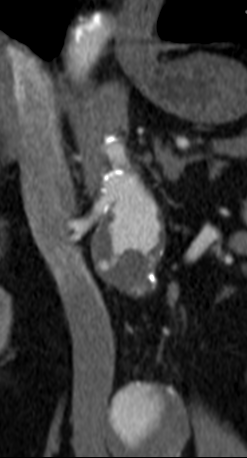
Coronal CT angiogram reformat of the abdominal aorta.
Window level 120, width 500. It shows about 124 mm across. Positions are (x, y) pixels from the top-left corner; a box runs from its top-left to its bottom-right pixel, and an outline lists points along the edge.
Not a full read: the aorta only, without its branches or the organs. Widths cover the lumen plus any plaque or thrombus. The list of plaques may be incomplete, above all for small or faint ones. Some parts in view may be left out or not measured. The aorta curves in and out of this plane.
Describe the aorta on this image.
Aorta from the descending thoracic part to the diaphragm: outline (98, 6) (105, 9) (104, 15) (108, 19) (109, 32) (100, 44) (103, 47) (99, 48) (88, 66) (92, 70) (68, 70) (73, 63) (73, 58) (69, 55) (69, 46) (72, 44) (66, 42) (66, 39) (72, 37) (73, 26) (80, 16) (91, 13)
- finding: single lumen, without dissection or stenosis; this cut does not show the true width
- size: cut off-center by this plane
- contrast-filled lumen: outline (102, 21) (107, 22) (109, 32) (88, 67) (76, 70) (69, 50) (69, 47) (73, 45) (73, 39) (82, 36) (85, 29) (92, 31)
- calcified plaque: (96, 19)
Abdominal aorta: outline (118, 151) (123, 152) (131, 172) (140, 174) (135, 178) (143, 190) (104, 200) (104, 191) (101, 189) (105, 186) (100, 185) (102, 173) (111, 156)
- finding: single lumen, without aneurysm or stenosis
- size: only partly in this plane
Abdominal aorta: outline (141, 191) (150, 194) (163, 214) (163, 245) (167, 247) (159, 257) (162, 259) (155, 261) (157, 274) (150, 281) (151, 290) (132, 293) (102, 277) (92, 260) (93, 249) (89, 246) (96, 239) (94, 229) (100, 222) (102, 201)
- finding: aneurysmal
- size: greatest width here about 34 mm
- contrast-filled lumen: outline (141, 191) (144, 191) (156, 208) (155, 217) (159, 230) (155, 245) (146, 253) (137, 247) (126, 247) (122, 252) (115, 253) (111, 233) (113, 228) (110, 226) (114, 220) (112, 208) (116, 202) (115, 199), near 200 HU
- non-calcified plaque or thrombus: outline (110, 204) (113, 220) (108, 227) (115, 256) (126, 248) (146, 254) (164, 228) (160, 244) (165, 248) (160, 259) (147, 266) (151, 289) (145, 293) (132, 293) (102, 277) (107, 262) (103, 260) (98, 268) (92, 260) (94, 229); (160, 218)
- calcified plaque: (152, 278)
Abdominal aorta: outline (131, 383) (173, 384) (170, 390) (175, 391) (185, 407) (188, 423) (185, 427) (190, 431) (183, 439) (178, 455) (116, 456) (109, 452) (114, 450) (109, 445) (112, 436) (108, 432) (113, 426) (105, 425) (110, 420) (109, 409) (118, 392)
- finding: aneurysm
- size: cut off-center by this plane
- contrast-filled lumen: outline (136, 384) (141, 387) (149, 386) (148, 396) (150, 398) (156, 396) (160, 408) (158, 417) (154, 419) (145, 434) (131, 445) (115, 431) (110, 412) (113, 399) (118, 392), about 190 HU
- non-calcified plaque or thrombus: outline (150, 383) (164, 383) (179, 397) (186, 411) (187, 437) (178, 446) (175, 456) (116, 456) (109, 445) (112, 436) (108, 431) (111, 428) (132, 446) (159, 417) (161, 406) (156, 395) (149, 396)